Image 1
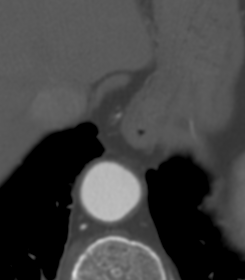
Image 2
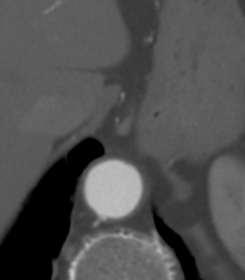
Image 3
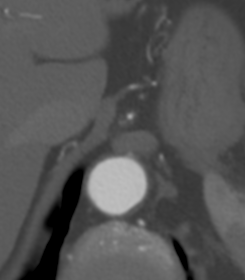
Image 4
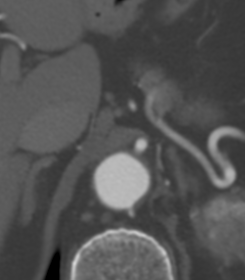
CT angiography of the aorta, axial stack going downward.
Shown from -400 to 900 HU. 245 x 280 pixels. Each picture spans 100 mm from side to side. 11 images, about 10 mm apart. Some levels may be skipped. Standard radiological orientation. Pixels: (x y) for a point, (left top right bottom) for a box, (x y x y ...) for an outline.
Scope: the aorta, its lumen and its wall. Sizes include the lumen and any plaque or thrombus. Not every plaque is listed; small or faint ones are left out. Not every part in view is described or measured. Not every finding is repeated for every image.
Image 2. Aorta (84 159 142 220): no aneurysm, dissection or stenosis, diameter about 25 mm.
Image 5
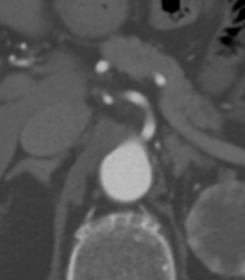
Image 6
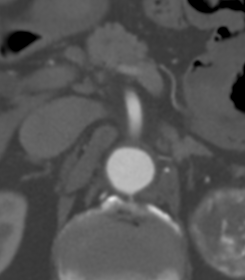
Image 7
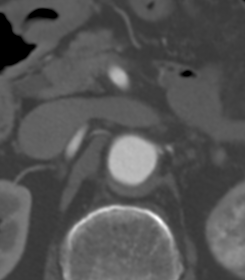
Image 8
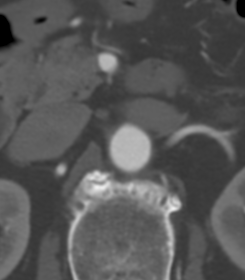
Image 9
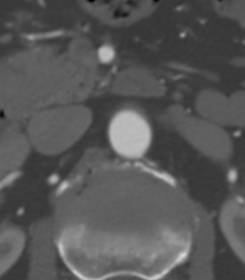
Image 8. Abdominal aorta (109 124 150 173): not aneurysmal, dissected or narrowed, 20 x 17 mm.
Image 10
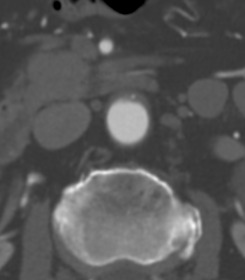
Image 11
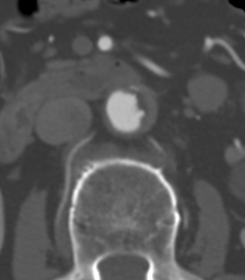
Image 10. Abdominal aorta (105 92 149 145): not aneurysmal, dissected or narrowed, measuring 22 by 18 mm.
IMPRESSION
No aneurysm, dissection or stenosis on these images. Atherosclerosis, with non-calcified plaque or thrombus.